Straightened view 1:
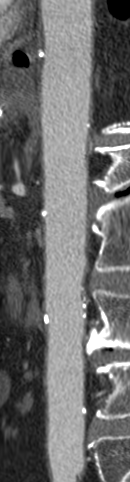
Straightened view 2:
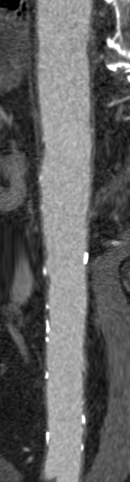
CT angiography: the aorta straightened along its center line, two perpendicular views.
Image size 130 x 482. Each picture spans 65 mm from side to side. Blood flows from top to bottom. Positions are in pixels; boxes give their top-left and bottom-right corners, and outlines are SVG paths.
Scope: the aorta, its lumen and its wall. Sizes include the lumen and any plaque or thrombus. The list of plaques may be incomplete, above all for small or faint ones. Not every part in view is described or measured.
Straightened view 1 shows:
Aorta from the descending thoracic part to the abdominal part outline M38 0L93 1L94 100L86 138L90 315L84 460L75 481L53 480L47 438L45 237L43 222H37Z: no aneurysm, dissection or stenosis, greatest width here about 28 mm. Non-calcified plaque or thrombus: outline M41 60L44 61L41 70L40 83L42 85L38 87L35 76L38 71L36 66Z; outline M38 17L42 19L44 49H38L35 40Z; outline M86 307L89 308L90 315L85 347L86 356L83 357L81 343L84 335V320L87 316Z. Calcified plaque: (x=41, y=54); (x=44, y=213); (x=46, y=319); (x=84, y=305); (x=84, y=315); (x=84, y=410).
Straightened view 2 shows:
Aorta from the descending thoracic part to the abdominal part outline M35 0H93L92 42L98 45L86 217L91 234L85 421L77 481L44 474L49 416L43 393L45 234L36 182L42 144L32 73Z: single lumen, without aneurysm or stenosis, greatest width here about 30 mm. Non-calcified plaque or thrombus: (x=92, y=29); (x=92, y=52). Calcified plaque: (x=48, y=329); (x=83, y=419); (x=85, y=258).
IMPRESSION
No aneurysm, dissection or stenosis here. Atherosclerosis, with calcified plaque and non-calcified plaque or thrombus.